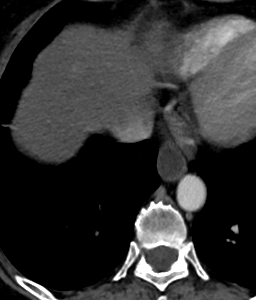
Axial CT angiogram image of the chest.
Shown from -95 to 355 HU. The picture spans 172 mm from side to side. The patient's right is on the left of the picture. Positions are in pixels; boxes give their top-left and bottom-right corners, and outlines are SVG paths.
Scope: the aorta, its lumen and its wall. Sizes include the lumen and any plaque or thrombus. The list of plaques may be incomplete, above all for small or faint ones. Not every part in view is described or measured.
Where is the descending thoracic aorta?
x1=177 y1=175 x2=205 y2=210.
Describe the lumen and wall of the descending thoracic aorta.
Contrast-filled lumen: about 220 HU.
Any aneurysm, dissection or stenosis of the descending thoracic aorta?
No aneurysm, dissection or stenosis.
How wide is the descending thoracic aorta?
About 19 mm wide, cut at a slant.